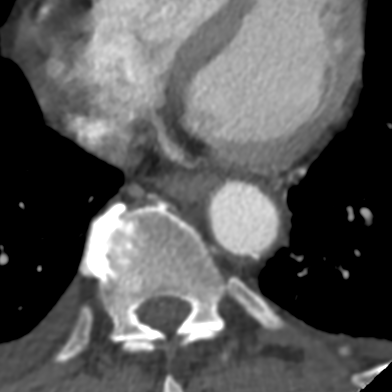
CT angiogram of the chest, axial slice.
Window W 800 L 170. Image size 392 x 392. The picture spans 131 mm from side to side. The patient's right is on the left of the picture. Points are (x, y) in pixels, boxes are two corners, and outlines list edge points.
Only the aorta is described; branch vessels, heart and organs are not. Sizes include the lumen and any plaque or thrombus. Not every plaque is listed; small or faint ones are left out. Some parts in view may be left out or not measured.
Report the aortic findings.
Descending aorta: (210, 182)-(285, 258)
- finding: no aneurysm, dissection or stenosis
- size: 27 x 25 mm
- contrast-filled lumen: (241, 215)
- non-calcified wall material: outline (261, 186) (271, 190) (285, 210) (283, 237) (266, 254) (255, 248) (254, 243) (265, 248) (276, 237) (278, 215) (274, 204) (260, 191), along the left wall, near 60 HU